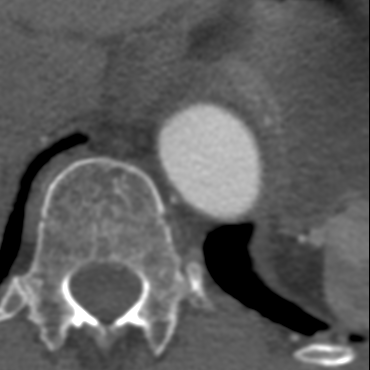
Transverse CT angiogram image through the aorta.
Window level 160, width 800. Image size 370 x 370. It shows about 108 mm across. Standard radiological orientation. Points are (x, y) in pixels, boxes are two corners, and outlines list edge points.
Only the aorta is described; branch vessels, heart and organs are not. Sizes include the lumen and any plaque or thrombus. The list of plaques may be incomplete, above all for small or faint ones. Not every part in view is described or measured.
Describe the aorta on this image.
Aorta outline (198, 103) (212, 103) (237, 117) (252, 134) (259, 153) (259, 193) (254, 203) (235, 217) (214, 217) (189, 204) (161, 164) (158, 136) (165, 122): no aneurysm, dissection or stenosis, short axis about 28 mm (oblique cut).